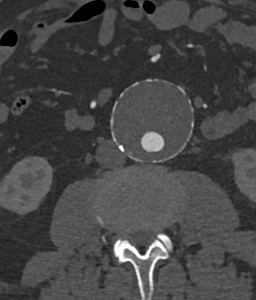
Transverse CT angiogram image through the abdomen.
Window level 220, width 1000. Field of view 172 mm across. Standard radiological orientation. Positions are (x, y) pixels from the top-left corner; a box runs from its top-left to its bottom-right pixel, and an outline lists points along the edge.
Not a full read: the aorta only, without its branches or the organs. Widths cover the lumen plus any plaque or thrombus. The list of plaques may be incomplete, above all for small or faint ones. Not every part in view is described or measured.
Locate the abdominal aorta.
(110, 80)-(193, 161).
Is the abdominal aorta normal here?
Aneurysmal.
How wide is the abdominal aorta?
57 x 55 mm.
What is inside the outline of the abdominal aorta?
Patent lumen: (152, 141), on the posterior side. Non-calcified wall material: outline (140, 82) (169, 83) (180, 91) (188, 101) (191, 115) (188, 134) (183, 144) (169, 155) (158, 158) (148, 158) (137, 155) (130, 151) (117, 135) (114, 124) (114, 114) (117, 103) (126, 91). Wall calcification: (121, 147), on the right posterior side.